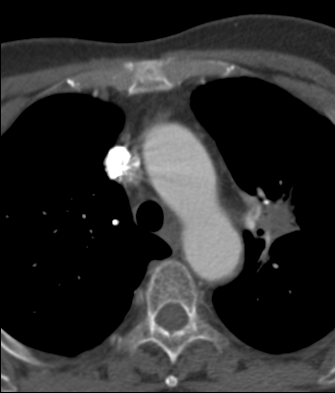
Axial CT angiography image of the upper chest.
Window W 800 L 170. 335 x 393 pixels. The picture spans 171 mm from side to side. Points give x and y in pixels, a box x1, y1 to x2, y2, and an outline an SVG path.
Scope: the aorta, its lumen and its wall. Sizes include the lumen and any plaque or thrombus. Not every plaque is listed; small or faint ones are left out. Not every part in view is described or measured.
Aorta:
Aortic arch outline M168 124L185 128L205 151L214 173L215 202L239 239L244 256L243 270L236 279L225 285L208 282L191 266L185 251V223L153 185L145 164L144 144L147 135L154 128Z: single lumen, without aneurysm or stenosis, seen along its length, about 31 mm in width. Patent lumen: about 300 HU. Non-calcified plaque or thrombus: (x=232, y=276), about 50 HU.
Impression:
No aneurysm, dissection or stenosis here. Atherosclerosis, with non-calcified plaque or thrombus.